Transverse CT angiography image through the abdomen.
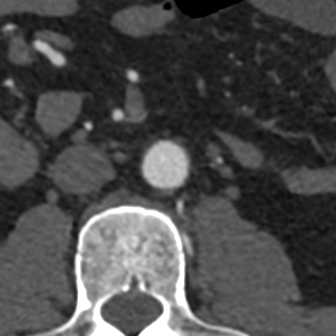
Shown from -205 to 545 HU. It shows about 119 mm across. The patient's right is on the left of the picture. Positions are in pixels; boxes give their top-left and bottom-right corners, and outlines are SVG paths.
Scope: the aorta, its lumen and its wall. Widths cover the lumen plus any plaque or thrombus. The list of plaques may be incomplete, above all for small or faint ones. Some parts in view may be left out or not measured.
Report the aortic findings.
Abdominal aorta: x1=143 y1=142 x2=187 y2=188
- finding: no aneurysm, dissection or stenosis
- size: about 16 mm across